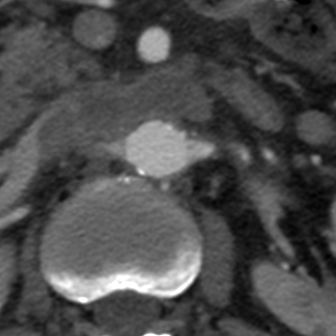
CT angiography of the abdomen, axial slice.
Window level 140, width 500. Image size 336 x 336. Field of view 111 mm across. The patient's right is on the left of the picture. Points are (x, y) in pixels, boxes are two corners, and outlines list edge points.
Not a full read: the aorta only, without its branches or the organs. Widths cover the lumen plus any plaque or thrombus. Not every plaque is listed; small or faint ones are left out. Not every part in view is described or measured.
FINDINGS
Abdominal aorta outline (151, 121) (168, 125) (175, 132) (184, 132) (194, 144) (194, 154) (171, 173) (140, 175) (136, 164) (128, 157) (128, 138): single lumen, without aneurysm or stenosis, 22 x 18 mm. Lumen: near 220 HU. Wall calcification: (141, 172), along the right posterior wall.
Conclusion:
No aneurysm, dissection or stenosis here. Atherosclerosis, with aortic wall calcification.